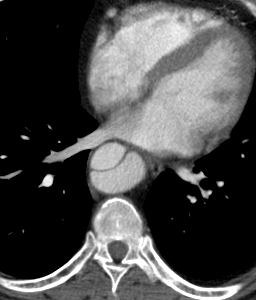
Transverse CT angiogram image through the chest.
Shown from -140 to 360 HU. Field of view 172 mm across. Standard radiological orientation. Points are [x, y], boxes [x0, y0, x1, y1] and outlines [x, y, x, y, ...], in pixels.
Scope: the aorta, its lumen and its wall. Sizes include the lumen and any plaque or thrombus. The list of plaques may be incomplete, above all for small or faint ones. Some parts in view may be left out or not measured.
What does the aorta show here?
Descending aorta [91, 143, 143, 192]: dissection, measuring 36 by 32 mm. True lumen: outline [110, 143, 116, 143, 124, 148, 120, 159, 113, 166, 108, 168, 98, 169, 92, 167, 91, 161, 96, 151, 102, 146], on the right anterior side, near 240 HU. False lumen: outline [129, 153, 135, 153, 141, 160, 143, 171, 140, 178, 130, 187, 128, 186, 122, 190, 106, 192, 99, 189, 92, 181, 91, 172, 103, 172, 115, 168, 125, 161], along the left posterior wall, about 220 HU.